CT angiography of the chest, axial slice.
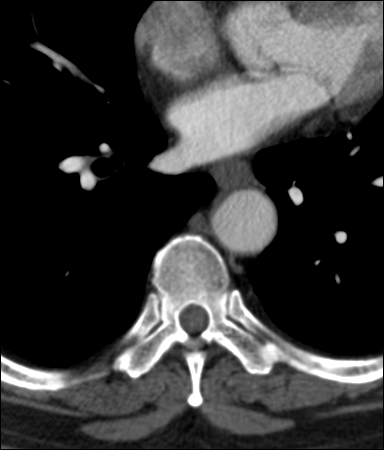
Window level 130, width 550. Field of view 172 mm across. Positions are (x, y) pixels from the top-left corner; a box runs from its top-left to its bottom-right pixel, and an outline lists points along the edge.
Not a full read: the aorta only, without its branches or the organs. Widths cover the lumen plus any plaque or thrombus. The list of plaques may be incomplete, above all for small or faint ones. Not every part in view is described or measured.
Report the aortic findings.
Descending thoracic aorta: (213, 191)-(273, 251)
- finding: not aneurysmal, dissected or narrowed
- size: diameter about 27 mm